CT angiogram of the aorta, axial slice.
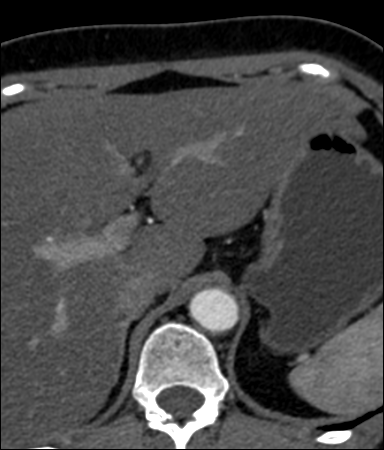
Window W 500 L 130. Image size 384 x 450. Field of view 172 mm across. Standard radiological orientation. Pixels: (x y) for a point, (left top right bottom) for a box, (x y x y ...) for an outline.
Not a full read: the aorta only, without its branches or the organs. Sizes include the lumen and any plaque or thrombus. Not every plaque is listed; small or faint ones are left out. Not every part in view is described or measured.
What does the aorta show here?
Aorta: (191 290 237 330)
- finding: unremarkable
- size: measuring 22 by 18 mm